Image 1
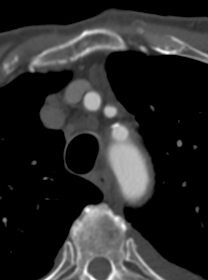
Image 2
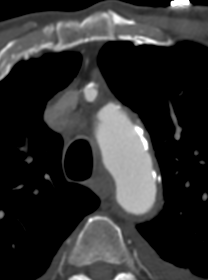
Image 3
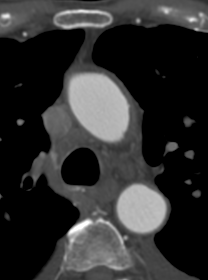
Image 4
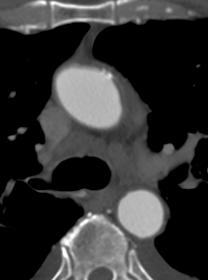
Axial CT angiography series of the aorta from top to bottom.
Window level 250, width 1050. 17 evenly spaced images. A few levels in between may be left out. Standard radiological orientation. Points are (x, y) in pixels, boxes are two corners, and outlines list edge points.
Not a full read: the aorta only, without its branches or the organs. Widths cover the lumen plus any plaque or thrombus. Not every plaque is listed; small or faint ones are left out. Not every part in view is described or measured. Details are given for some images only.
Image 1. Aortic arch (107, 132)-(149, 201): not aneurysmal, dissected or narrowed.
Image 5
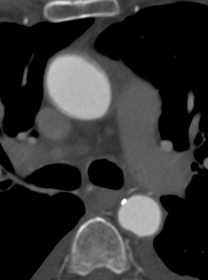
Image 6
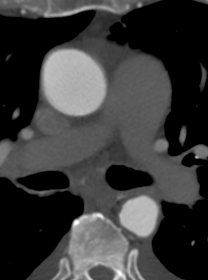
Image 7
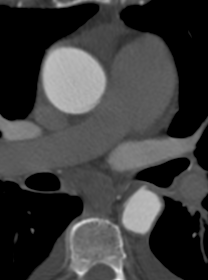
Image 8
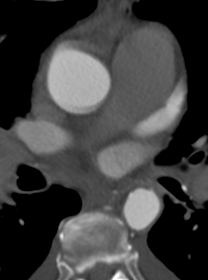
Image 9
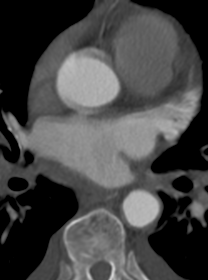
Image 5. Ascending aorta (45, 53)-(111, 119): no dissection or stenosis seen. Descending aorta (117, 193)-(161, 236): no aneurysm, dissection or stenosis. Calcified plaque: (124, 201), on the right anterior side.
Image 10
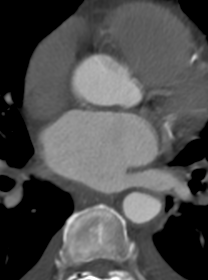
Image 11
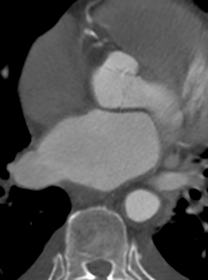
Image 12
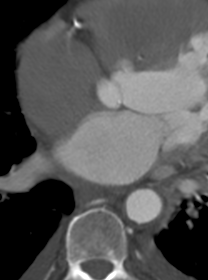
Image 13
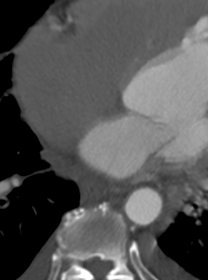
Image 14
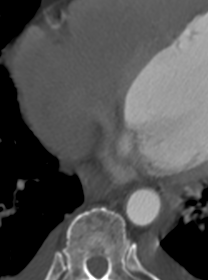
Image 11. Descending aorta (123, 188)-(161, 221): single lumen, without aneurysm or stenosis.
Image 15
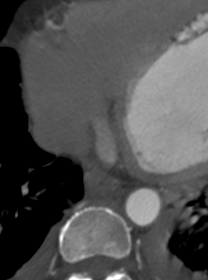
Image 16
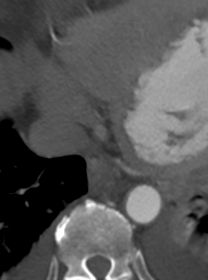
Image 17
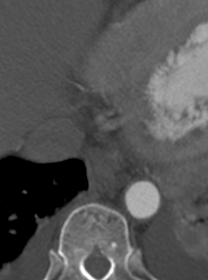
Image 17. Aorta (125, 180)-(159, 217): no aneurysm, dissection or stenosis.
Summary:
No dissection or stenosis on these images. Atherosclerosis, with calcified and non-calcified wall material.